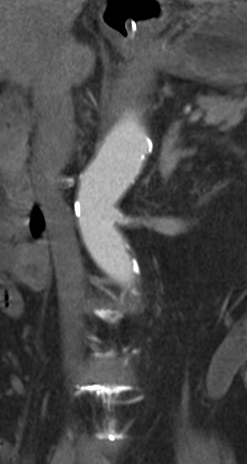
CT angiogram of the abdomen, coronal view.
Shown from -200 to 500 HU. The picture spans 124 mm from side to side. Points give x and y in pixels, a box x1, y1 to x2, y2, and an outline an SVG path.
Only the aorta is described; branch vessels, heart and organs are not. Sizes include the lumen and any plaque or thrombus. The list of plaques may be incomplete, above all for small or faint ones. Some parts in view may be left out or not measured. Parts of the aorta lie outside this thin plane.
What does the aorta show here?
Aorta from the diaphragm to the abdominal part outline M129 103L139 104V114L145 115L151 123L147 126L155 131L148 162L117 201L125 217L121 230L141 265L139 306H132L116 282L94 264L75 224L78 189L70 186L71 179L83 172L99 150L115 115Z: no aneurysm, dissection or stenosis, up to about 24 mm wide on this picture. Lumen: (x=113, y=169). Non-calcified wall material: (x=119, y=229); (x=132, y=290); (x=135, y=109). Wall calcification: (x=77, y=207); (x=135, y=266); (x=142, y=157); (x=150, y=144).